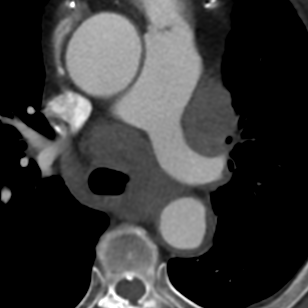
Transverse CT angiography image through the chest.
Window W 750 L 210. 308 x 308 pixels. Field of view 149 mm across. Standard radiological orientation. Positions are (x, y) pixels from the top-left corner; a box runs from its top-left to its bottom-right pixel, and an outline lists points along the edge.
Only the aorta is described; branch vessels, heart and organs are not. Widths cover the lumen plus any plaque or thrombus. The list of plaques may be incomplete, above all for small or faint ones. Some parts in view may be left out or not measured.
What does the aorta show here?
[{"segment": "ascending aorta", "location": "(66, 13)-(140, 95)", "finding": "borderline in width, below aneurysm size; no dissection or stenosis", "size": "short axis about 35 mm (oblique cut)"},
{"segment": "descending thoracic aorta", "location": "(159, 198)-(212, 254)", "finding": "no aneurysm, dissection or stenosis", "size": "28 x 26 mm", "lumen": "outline (181, 198) (194, 199) (204, 208) (203, 236) (195, 247) (175, 247) (161, 233) (163, 210) (167, 205)", "non-calcified wall material": "outline (206, 209) (211, 213) (212, 232) (208, 243) (201, 250) (182, 254) (166, 248) (161, 243) (164, 240) (180, 250) (195, 248) (204, 237), along the left posterior wall, near 40 HU"}]